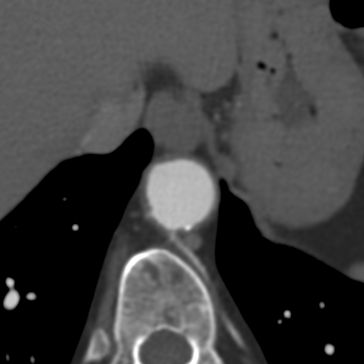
Axial CT angiogram image of the chest.
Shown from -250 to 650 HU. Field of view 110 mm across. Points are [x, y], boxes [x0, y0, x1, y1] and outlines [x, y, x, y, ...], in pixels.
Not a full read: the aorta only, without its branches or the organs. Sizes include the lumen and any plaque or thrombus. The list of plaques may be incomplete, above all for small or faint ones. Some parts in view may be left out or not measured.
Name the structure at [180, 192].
Patent lumen of the descending thoracic aorta.
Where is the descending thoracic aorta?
Outline [165, 155, 193, 155, 208, 166, 217, 181, 215, 213, 206, 224, 192, 231, 168, 231, 150, 218, 141, 202, 147, 171].
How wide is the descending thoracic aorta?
About 24 mm across.
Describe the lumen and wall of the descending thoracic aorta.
Patent lumen: near 400 HU.
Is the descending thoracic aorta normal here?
Not aneurysmal, dissected or narrowed.